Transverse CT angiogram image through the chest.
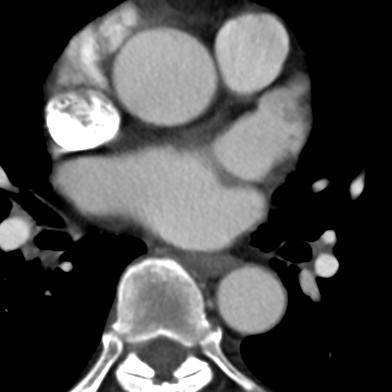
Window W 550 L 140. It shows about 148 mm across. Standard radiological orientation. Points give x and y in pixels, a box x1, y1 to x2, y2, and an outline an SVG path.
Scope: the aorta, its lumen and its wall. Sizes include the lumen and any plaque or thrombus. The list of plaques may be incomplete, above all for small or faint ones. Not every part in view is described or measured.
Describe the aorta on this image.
Proximal ascending aorta x1=115 y1=24 x2=219 y2=128: mild dilatation, diameter about 40 mm. Lumen: about 240 HU.
Descending thoracic aorta x1=220 y1=269 x2=283 y2=330: single lumen, without aneurysm or stenosis, measuring 24 by 23 mm.